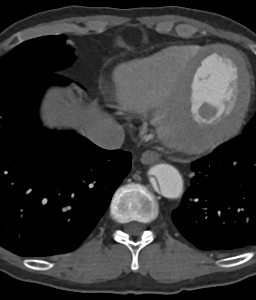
CT angiogram of the chest, axial slice.
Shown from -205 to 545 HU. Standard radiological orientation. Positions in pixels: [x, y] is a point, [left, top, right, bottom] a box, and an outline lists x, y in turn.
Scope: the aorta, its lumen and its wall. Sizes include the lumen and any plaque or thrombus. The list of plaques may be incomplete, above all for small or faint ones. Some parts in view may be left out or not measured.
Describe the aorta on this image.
Descending aorta [148, 163, 183, 198]: dissection. True lumen: [154, 184], on the right side. False lumen: [169, 181], about 300 HU.